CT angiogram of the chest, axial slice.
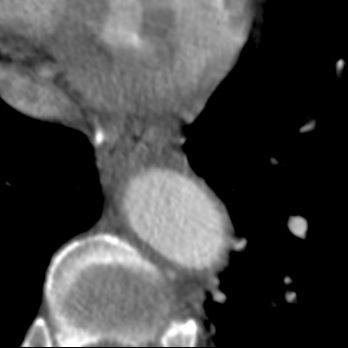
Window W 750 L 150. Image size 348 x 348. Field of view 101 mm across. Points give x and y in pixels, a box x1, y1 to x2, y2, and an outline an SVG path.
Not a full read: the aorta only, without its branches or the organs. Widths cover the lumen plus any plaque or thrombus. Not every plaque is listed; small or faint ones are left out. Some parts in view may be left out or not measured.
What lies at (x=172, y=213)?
Contrast-filled lumen of the descending aorta.
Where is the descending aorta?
x1=125 y1=171 x2=223 y2=267.
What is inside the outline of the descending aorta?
Contrast-filled lumen: near 320 HU.
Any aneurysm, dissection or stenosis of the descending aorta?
No aneurysm, dissection or stenosis.
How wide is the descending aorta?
About 22 mm wide, cut at a slant.